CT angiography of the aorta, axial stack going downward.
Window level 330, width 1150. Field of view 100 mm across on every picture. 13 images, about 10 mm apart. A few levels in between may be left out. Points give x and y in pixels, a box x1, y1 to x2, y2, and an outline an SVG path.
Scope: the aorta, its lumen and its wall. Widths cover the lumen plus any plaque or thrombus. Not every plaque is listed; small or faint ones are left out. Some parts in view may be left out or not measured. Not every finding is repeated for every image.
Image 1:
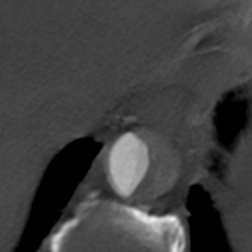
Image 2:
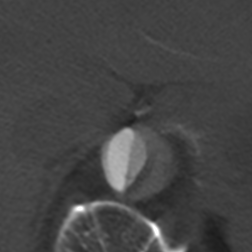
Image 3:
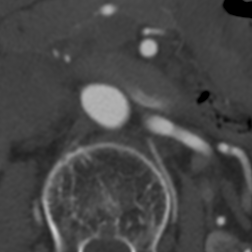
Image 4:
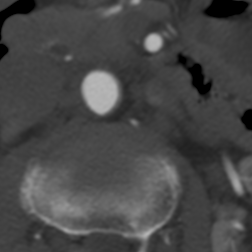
Image 2. Aorta outline M123 129L156 135L170 153V173L150 193L119 192L108 183L103 168V149Z: dissected segment, about 27 mm across. True lumen: (x=121, y=154), on the right side. Non-calcified plaque or thrombus: (x=154, y=170), along the left wall.
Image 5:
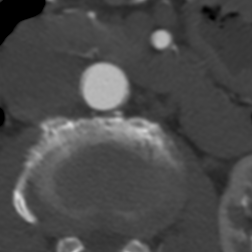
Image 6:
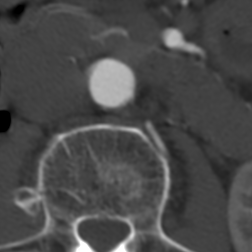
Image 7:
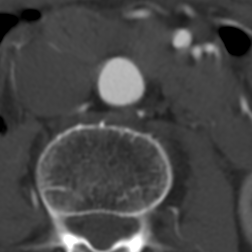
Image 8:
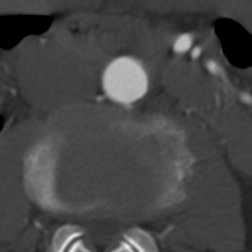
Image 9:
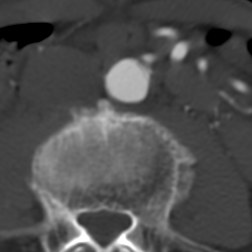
Image 8. Abdominal aorta outline M117 58L135 59L148 78L146 92L131 104L110 99L103 88V72Z: not aneurysmal, dissected or narrowed, 19 x 18 mm.
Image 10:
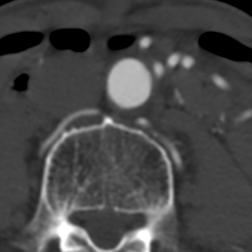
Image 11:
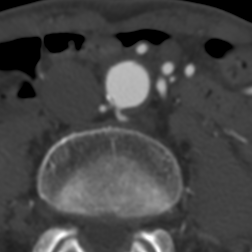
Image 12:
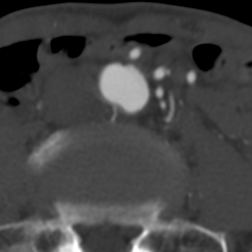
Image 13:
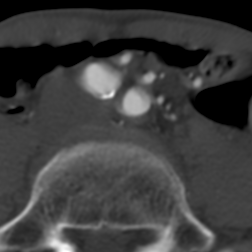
Image 13. Right iliac artery outline M91 63L107 64L114 71V82L98 94H92L83 85V73Z: no aneurysm, dissection or stenosis, about 13 mm across. Left iliac artery outline M132 88L144 91L148 95V102L137 114H125L122 111V100Z: single lumen, without aneurysm or stenosis, short axis about 10 mm (oblique cut).
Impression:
Dissection of the aorta, seen from images 1 to 2, widest on image 2 (short axis about 26 mm).